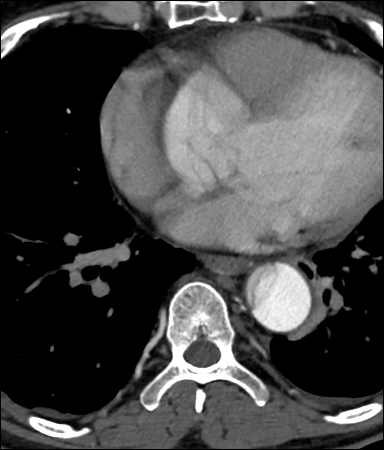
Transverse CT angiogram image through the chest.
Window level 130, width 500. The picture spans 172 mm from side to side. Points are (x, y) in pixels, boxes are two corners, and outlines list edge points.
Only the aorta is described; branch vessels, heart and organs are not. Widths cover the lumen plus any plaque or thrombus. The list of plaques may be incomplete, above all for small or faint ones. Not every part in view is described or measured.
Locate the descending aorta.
Outline (273, 264) (288, 264) (293, 267) (317, 294) (320, 303) (317, 320) (312, 329) (299, 338) (290, 338) (270, 329) (252, 312) (248, 298) (249, 279) (255, 270).
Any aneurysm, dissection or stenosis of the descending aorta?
Dissected, with a true and a false lumen.
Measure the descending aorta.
Measuring 37 by 28 mm.
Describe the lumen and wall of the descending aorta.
True lumen: outline (267, 266) (275, 266) (275, 284) (263, 300) (255, 303) (254, 292) (248, 291) (248, 282) (255, 270), on the right anterior side, near 280 HU. False lumen: outline (276, 264) (288, 264) (293, 267) (309, 291) (309, 310) (305, 318) (289, 330) (270, 329) (253, 313) (255, 305) (262, 302) (275, 288) (278, 276), near 340 HU. Non-calcified plaque or thrombus: (306, 326), along the left posterior wall.